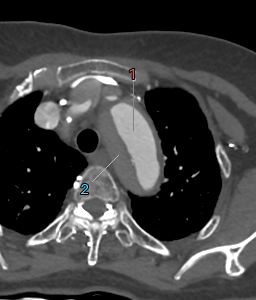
Axial CT angiogram image of the upper chest.
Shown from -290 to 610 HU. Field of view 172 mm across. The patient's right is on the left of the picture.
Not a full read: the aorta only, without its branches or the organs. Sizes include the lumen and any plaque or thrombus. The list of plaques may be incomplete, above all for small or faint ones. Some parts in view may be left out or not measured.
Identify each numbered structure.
1. True lumen of the aortic arch.
2. False lumen of the aortic arch.
Dissection of the aortic arch.